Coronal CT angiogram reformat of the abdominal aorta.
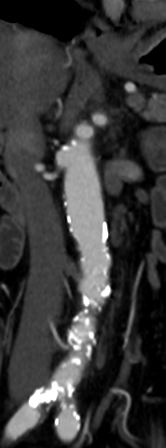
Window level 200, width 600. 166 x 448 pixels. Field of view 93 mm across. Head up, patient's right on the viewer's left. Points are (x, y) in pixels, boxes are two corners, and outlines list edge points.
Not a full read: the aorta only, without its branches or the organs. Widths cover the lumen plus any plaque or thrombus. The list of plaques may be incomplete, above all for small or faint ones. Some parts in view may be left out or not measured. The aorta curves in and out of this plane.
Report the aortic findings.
Abdominal aorta outline (81, 121) (91, 129) (111, 291) (99, 309) (89, 312) (95, 341) (67, 400) (75, 407) (60, 407) (59, 401) (40, 404) (34, 394) (70, 355) (69, 327) (83, 308) (81, 252) (65, 221) (62, 194) (63, 154): not aneurysmal, dissected or narrowed, greatest width here about 21 mm. Contrast-filled lumen: outline (88, 311) (95, 329) (87, 333) (87, 358) (78, 382) (66, 386) (66, 401) (59, 393) (64, 386) (50, 380) (60, 364) (82, 361) (73, 356) (63, 362) (82, 346) (73, 321) (87, 322) (82, 314); outline (81, 121) (91, 129) (88, 140) (104, 213) (103, 250) (111, 259) (105, 270) (108, 281) (101, 291) (106, 296) (103, 304) (81, 294) (78, 288) (83, 259) (70, 232) (65, 205) (68, 201) (64, 197) (63, 154) (66, 144) (75, 140) (74, 130). Wall calcification: (47, 398); (76, 318); (76, 347); (77, 361); (86, 301); (105, 234).
Left iliac artery (56, 408)-(79, 436): no aneurysm, dissection or stenosis. Wall calcification: (77, 417).